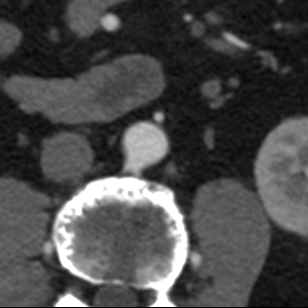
CT angiography of the abdomen, axial slice.
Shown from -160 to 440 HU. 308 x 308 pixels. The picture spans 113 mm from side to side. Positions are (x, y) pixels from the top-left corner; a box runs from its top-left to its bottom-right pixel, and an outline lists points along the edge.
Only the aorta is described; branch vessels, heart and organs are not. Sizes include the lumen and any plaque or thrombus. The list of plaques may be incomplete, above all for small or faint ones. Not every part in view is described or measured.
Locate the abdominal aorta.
Outline (140, 125) (152, 125) (163, 136) (165, 147) (159, 157) (146, 160) (141, 166) (133, 166) (129, 162) (126, 136).
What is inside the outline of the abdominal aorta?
Contrast-filled lumen: about 270 HU.
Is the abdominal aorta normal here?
Normal.
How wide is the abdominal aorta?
About 15 mm across.